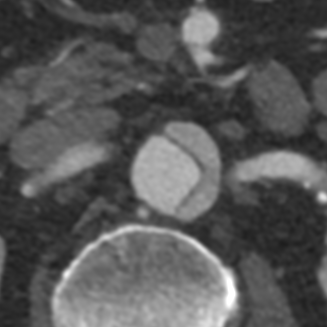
Transverse CT angiography image through the aorta.
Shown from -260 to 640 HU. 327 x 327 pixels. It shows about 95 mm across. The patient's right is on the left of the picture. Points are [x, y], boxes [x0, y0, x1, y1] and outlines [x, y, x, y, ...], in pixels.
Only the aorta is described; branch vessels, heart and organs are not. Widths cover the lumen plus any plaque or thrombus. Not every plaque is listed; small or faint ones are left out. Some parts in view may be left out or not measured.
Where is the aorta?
[132, 124, 218, 218].
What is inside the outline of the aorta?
True lumen: [163, 175], along the right wall, near 350 HU. False lumen: [196, 140], along the left anterior wall; [204, 199], along the left posterior wall.
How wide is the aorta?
27 x 25 mm.
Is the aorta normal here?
Dissected, with a true and a false lumen.